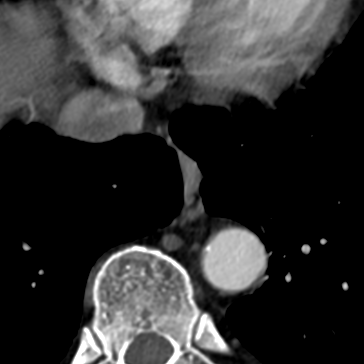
Transverse CT angiogram image through the chest.
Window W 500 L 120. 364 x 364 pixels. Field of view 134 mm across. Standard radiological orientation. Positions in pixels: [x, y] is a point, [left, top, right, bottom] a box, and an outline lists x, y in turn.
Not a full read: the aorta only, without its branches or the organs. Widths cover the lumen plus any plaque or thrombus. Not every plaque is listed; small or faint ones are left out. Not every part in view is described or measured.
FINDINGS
Descending thoracic aorta [202, 228, 263, 290]: single lumen, without aneurysm or stenosis, about 23 mm across. Calcified plaque: [208, 248], on the right anterior side.
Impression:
No aneurysm, dissection or stenosis here. Atherosclerosis, with aortic wall calcification.